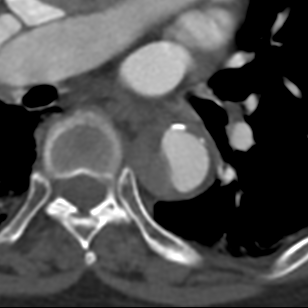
Axial CT angiography image of the chest.
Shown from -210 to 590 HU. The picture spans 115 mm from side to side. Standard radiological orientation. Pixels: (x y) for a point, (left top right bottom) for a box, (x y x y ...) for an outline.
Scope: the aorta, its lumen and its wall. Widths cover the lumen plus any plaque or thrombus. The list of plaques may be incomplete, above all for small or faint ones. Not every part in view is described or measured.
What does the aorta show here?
[{"segment": "descending thoracic aorta", "location": "outline (165 122 193 125 204 135 211 149 211 167 207 176 198 187 184 194 165 194 151 187 138 166 140 143 151 129)", "finding": "dissection, with two lumens", "size": "28 x 27 mm", "true lumen": "outline (169 127 183 128 201 139 207 150 207 171 202 181 192 189 178 190 172 184 171 167 162 153 163 133), on the left side, about 340 HU", "false lumen": "(154 167), on the right side; (192 130), on the left anterior side"}]